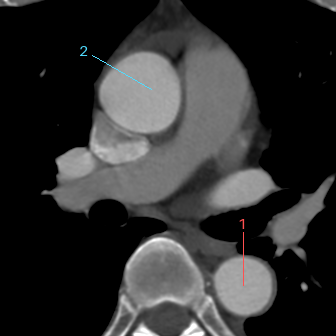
Axial CT angiogram image of the chest.
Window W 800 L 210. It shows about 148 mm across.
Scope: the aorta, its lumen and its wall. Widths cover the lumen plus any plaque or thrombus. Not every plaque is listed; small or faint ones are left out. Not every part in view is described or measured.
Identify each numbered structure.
1. Lumen of the descending thoracic aorta.
2. Lumen of the ascending aorta.
Borderline calibre of the ascending aorta.